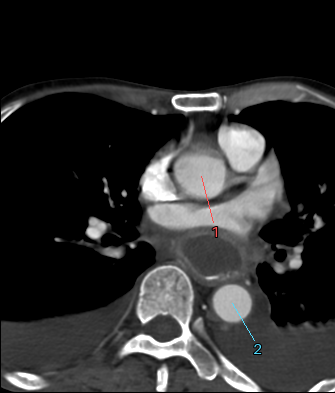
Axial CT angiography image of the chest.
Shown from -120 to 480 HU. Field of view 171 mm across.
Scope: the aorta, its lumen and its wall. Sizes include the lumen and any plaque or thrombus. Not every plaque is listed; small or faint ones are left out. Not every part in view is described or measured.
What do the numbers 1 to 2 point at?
1. Contrast-filled lumen of the proximal ascending aorta.
2. Contrast-filled lumen of the descending aorta.
No aneurysm, dissection or stenosis here.